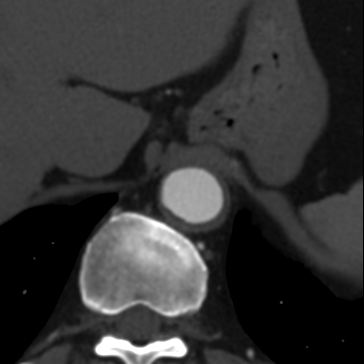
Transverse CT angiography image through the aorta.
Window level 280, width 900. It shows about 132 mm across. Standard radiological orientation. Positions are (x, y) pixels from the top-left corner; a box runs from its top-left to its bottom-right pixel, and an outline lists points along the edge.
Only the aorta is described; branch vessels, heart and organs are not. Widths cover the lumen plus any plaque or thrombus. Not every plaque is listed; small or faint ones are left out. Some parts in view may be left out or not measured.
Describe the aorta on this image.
Aorta: (162, 167)-(228, 229)
- finding: no aneurysm, dissection or stenosis
- size: 25 x 22 mm
- non-calcified wall material: (203, 226), on the posterior side